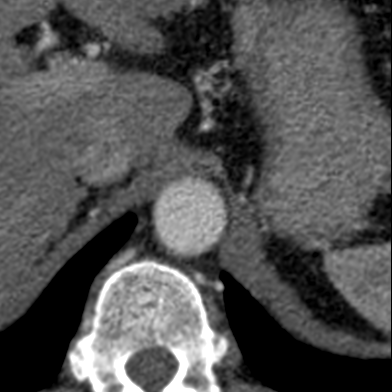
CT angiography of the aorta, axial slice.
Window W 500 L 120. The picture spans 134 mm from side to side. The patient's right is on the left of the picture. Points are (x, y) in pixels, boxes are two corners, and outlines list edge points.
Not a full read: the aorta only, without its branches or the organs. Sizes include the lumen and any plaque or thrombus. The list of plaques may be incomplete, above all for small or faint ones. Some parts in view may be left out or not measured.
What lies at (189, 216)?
Patent lumen of the aorta.
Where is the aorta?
(152, 180)-(225, 257).
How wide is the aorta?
Diameter about 26 mm.
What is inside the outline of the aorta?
Patent lumen: about 200 HU.
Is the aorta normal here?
Single lumen, without aneurysm or stenosis.